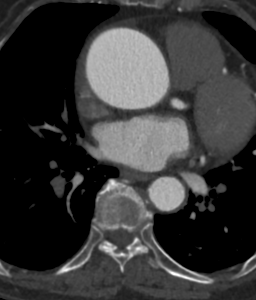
Axial CT angiography image of the chest.
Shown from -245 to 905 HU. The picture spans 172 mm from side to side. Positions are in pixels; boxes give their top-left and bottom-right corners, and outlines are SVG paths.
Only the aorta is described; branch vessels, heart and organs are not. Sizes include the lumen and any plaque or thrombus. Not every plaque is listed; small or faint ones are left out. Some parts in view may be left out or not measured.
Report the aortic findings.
Proximal ascending aorta: x1=85 y1=28 x2=169 y2=109
- finding: aneurysmal dilatation
- size: 60 x 52 mm
Descending thoracic aorta: x1=147 y1=177 x2=184 y2=210
- finding: single lumen, without aneurysm or stenosis
- size: about 24 mm across